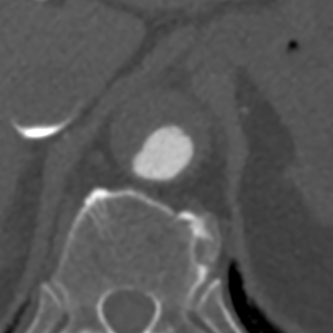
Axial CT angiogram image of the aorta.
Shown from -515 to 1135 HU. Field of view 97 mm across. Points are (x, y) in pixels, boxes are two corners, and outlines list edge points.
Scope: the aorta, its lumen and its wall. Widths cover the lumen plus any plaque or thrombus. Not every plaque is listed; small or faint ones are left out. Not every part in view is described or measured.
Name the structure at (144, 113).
False lumen of the aorta.
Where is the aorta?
(110, 87)-(207, 185).
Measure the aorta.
Diameter about 29 mm.
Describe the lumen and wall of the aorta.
True lumen: outline (170, 124) (179, 126) (191, 138) (194, 154) (189, 164) (168, 180) (138, 176) (133, 171) (133, 156) (149, 133), on the posterior side, near 700 HU. False lumen: (144, 113), nearly circumferential, about 40 HU.
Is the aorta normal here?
Dissection, with two lumens.